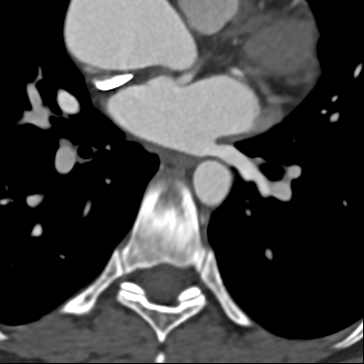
Axial CT angiogram image of the chest.
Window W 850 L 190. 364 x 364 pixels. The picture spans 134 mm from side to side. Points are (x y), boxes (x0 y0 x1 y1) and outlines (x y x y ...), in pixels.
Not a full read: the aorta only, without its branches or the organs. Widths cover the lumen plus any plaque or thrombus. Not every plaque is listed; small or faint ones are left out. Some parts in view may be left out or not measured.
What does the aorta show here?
Descending thoracic aorta outline (208 161 218 163 228 173 228 186 217 202 204 201 194 184 198 167): not aneurysmal, dissected or narrowed, measuring 15 by 13 mm. Patent lumen: about 360 HU.